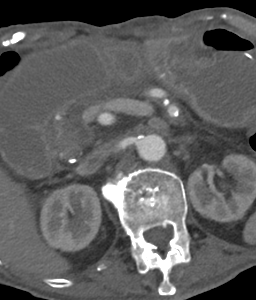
Axial CT angiography image of the abdomen.
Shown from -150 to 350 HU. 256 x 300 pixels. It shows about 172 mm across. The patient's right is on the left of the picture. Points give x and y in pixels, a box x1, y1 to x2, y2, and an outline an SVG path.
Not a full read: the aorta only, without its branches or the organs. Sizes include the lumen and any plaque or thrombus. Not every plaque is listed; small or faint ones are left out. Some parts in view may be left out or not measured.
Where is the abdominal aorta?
x1=137 y1=135 x2=164 y2=159.
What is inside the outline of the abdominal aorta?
Patent lumen: near 210 HU. Wall calcification: (x=139, y=137), on the right anterior side.
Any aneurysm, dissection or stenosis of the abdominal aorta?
No aneurysm, dissection or stenosis.
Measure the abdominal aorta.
Measuring 20 by 17 mm.